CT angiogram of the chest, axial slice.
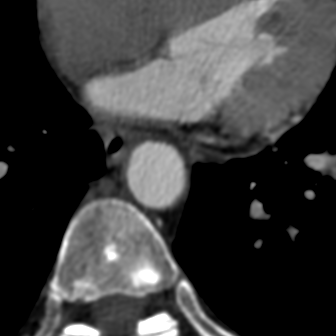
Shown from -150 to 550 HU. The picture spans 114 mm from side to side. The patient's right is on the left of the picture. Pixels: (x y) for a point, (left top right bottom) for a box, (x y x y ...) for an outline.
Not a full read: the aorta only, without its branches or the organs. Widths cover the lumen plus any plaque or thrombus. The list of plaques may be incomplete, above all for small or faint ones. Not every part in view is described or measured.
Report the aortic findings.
Descending aorta outline (144 142 163 142 182 159 184 186 169 205 144 205 129 188 129 159): single lumen, without aneurysm or stenosis, 23 x 20 mm.